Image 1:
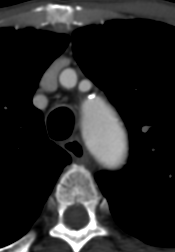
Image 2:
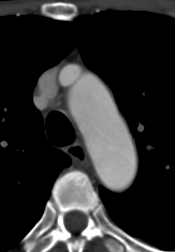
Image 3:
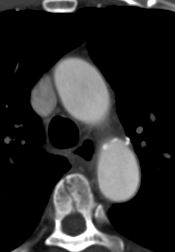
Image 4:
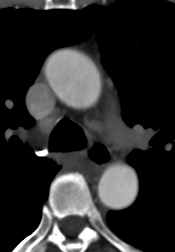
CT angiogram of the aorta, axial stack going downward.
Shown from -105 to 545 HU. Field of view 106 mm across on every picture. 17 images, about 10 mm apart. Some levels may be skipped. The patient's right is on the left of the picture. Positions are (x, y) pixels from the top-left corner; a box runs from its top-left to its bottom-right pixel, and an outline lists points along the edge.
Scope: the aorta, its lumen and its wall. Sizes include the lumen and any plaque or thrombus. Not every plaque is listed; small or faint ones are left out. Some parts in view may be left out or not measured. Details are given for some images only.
Image 1. Aortic arch (82, 93)-(126, 166): not aneurysmal, dissected or narrowed, seen along its length, about 23 mm in width. Wall calcification: (91, 96).
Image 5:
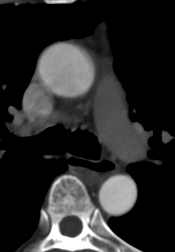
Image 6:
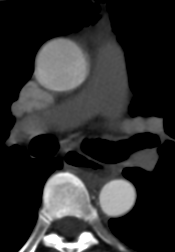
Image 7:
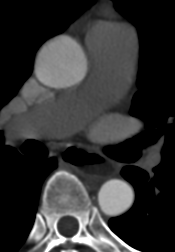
Image 7. Proximal ascending aorta (36, 37)-(85, 86): single lumen, without aneurysm or stenosis, about 30 mm across. Descending thoracic aorta (99, 179)-(132, 214): single lumen, without aneurysm or stenosis, measuring 22 by 20 mm.
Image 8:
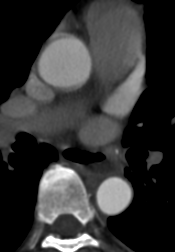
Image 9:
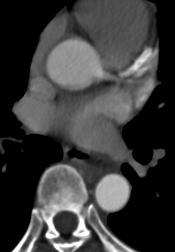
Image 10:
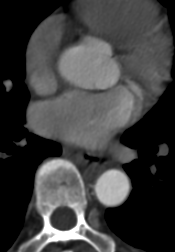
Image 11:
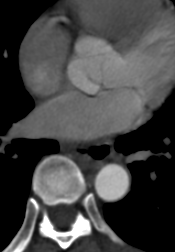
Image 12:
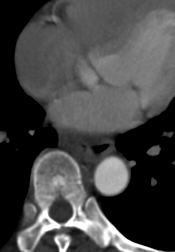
Image 12. Descending thoracic aorta (95, 157)-(127, 194): not aneurysmal, dissected or narrowed, 23 x 20 mm.
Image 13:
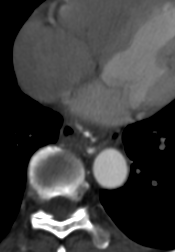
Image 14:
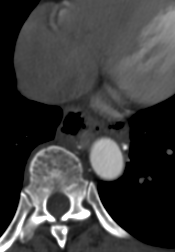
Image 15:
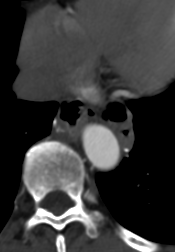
Image 15. Aorta (84, 125)-(118, 167): no aneurysm, dissection or stenosis, about 20 mm wide, cut at a slant.
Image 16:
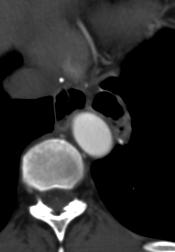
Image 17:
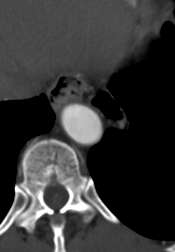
Image 16. Aorta (73, 112)-(110, 155): single lumen, without aneurysm or stenosis, short axis about 20 mm (oblique cut).
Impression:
No aneurysm, dissection or stenosis on these images. Atherosclerosis, with aortic wall calcification.